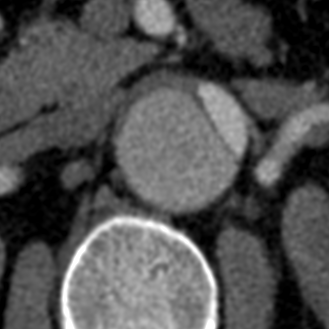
Axial CT angiogram image of the abdomen.
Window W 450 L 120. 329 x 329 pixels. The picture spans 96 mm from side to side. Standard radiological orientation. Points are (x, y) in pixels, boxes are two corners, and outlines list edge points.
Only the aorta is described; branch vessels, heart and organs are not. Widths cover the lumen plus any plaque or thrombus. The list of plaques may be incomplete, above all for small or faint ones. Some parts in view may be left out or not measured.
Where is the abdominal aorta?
(118, 75)-(248, 209).
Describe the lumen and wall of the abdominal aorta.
True lumen: (226, 114), on the left anterior side, near 180 HU. False lumen: outline (161, 88) (178, 88) (190, 95) (204, 111) (209, 131) (221, 142) (221, 149) (234, 160) (236, 170) (232, 177) (226, 185) (220, 184) (220, 191) (204, 205) (178, 209) (176, 202) (170, 208) (142, 198) (120, 165) (118, 137) (130, 109) (137, 100) (148, 98), about 110 HU. Non-calcified plaque or thrombus: outline (167, 75) (190, 75) (201, 81) (193, 95) (178, 87) (161, 87) (127, 106) (144, 84), on the anterior side.
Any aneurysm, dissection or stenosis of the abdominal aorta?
Dissection, with two lumens.
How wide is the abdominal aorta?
40 x 38 mm.